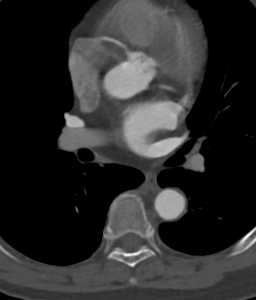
CT angiography of the chest, axial slice.
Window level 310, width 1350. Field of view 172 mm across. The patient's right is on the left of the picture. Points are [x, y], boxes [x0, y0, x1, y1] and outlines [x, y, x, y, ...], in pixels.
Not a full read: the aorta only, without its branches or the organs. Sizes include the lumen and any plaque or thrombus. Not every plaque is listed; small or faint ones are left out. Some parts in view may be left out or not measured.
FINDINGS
Proximal ascending aorta [104, 52, 155, 98]: single lumen, without aneurysm or stenosis, short axis about 25 mm (oblique cut).
Descending thoracic aorta [155, 189, 184, 219]: no aneurysm, dissection or stenosis, measuring 20 by 20 mm. Lumen: about 520 HU.
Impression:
No aneurysm, dissection or stenosis here.